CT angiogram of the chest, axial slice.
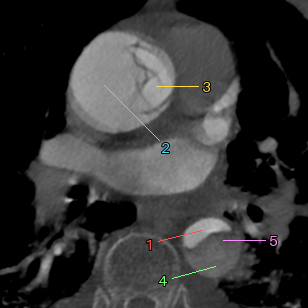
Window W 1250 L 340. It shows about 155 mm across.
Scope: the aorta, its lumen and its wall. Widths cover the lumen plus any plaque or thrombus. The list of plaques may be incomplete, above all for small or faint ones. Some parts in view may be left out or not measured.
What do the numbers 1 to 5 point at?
1. True lumen of the descending aorta.
2. False lumen of the ascending aorta.
3. True lumen of the ascending aorta.
4. False lumen of the descending aorta.
5. Non-calcified wall material in the descending aorta.
Dissection of the ascending aorta and descending aorta. The ascending aorta is involved: Stanford type A.